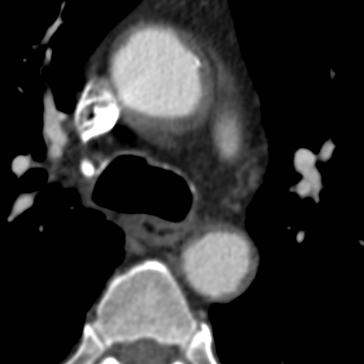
CT angiography of the chest, axial slice.
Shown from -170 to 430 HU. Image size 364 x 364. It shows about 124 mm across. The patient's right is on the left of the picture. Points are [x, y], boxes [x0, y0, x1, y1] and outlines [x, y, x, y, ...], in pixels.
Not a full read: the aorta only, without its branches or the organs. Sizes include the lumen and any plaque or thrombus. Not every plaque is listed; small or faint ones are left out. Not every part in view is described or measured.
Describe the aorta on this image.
Ascending aorta: outline [141, 31, 170, 33, 199, 58, 199, 96, 189, 112, 147, 114, 126, 106, 118, 96, 114, 80, 116, 56, 129, 39]
- finding: single lumen, without aneurysm or stenosis
- size: 32 x 28 mm
- contrast-filled lumen: about 300 HU
Descending aorta: outline [212, 225, 240, 229, 250, 239, 256, 253, 256, 268, 250, 282, 230, 300, 204, 298, 180, 272, 184, 245]
- finding: single lumen, without aneurysm or stenosis
- size: about 26 mm across
- contrast-filled lumen: outline [218, 233, 233, 234, 244, 241, 247, 263, 232, 290, 212, 296, 188, 278, 186, 251, 209, 234]
- non-calcified wall material: [223, 229], along the anterior wall; [247, 276], along the left posterior wall